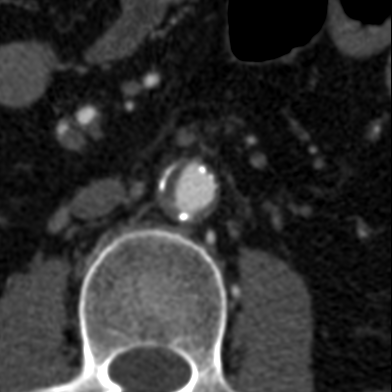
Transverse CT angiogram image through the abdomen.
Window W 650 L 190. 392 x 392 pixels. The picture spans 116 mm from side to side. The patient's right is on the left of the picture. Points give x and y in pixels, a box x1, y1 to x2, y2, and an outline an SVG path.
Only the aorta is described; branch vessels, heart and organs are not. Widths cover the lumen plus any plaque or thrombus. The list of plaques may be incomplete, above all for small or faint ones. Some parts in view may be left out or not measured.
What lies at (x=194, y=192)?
Contrast-filled lumen of the abdominal aorta.
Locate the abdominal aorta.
x1=157 y1=161 x2=219 y2=221.
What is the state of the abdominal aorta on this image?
Luminal narrowing.
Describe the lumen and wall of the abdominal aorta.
Contrast-filled lumen: (x=194, y=192), 40% of the cross-section. Non-calcified plaque or thrombus: outline M181 162L186 165L174 191L178 209V218L174 220L159 207L157 198L166 196L168 180Z, on the right side; (x=201, y=214), on the left posterior side. Wall calcification: (x=183, y=216), along the posterior wall; (x=202, y=169), on the left anterior side.
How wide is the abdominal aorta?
About 19 mm across.